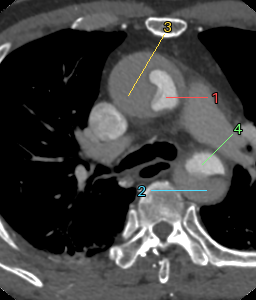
Axial CT angiography image of the chest.
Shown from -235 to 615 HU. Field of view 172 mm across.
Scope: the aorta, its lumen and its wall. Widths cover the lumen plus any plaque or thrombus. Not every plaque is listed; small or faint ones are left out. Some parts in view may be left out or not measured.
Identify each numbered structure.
1. True lumen of the ascending aorta.
2. False lumen of the descending thoracic aorta.
3. False lumen of the ascending aorta.
4. True lumen of the descending thoracic aorta.
Dissection of the ascending aorta and descending thoracic aorta. Stanford type A dissection, since it involves the ascending aorta.